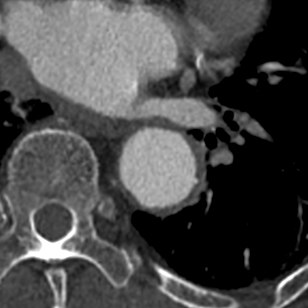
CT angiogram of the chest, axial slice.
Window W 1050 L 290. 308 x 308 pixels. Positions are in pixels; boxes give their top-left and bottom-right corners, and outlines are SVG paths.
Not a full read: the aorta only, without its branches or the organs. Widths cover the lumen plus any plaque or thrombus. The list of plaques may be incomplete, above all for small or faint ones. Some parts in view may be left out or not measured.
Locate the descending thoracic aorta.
Outline M148 124H165L180 130L196 146L202 161V185L196 196L187 205L172 211H154L140 205L126 191L118 172V154L124 139Z.
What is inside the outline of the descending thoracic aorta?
Patent lumen: (x=158, y=167). Non-calcified wall material: (x=173, y=206), on the left posterior side, near 90 HU.
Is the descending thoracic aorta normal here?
Single lumen, without aneurysm or stenosis.